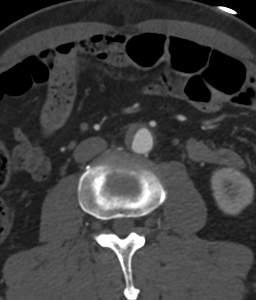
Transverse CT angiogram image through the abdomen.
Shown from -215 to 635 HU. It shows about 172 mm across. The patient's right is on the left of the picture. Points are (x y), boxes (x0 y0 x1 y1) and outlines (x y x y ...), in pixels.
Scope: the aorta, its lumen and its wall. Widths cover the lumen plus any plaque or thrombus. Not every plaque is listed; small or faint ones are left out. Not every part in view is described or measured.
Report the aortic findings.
Abdominal aorta: (125 123 155 153)
- finding: not aneurysmal, dissected or narrowed
- size: measuring 20 by 20 mm
- patent lumen: outline (143 128 149 132 152 138 152 144 148 150 139 153 132 148 132 143 136 133), on the left posterior side
- non-calcified wall material: outline (138 123 149 126 154 133 155 140 153 140 150 132 145 127 140 128 133 136 130 149 126 143 125 136 128 129), on the right anterior side, about 60 HU